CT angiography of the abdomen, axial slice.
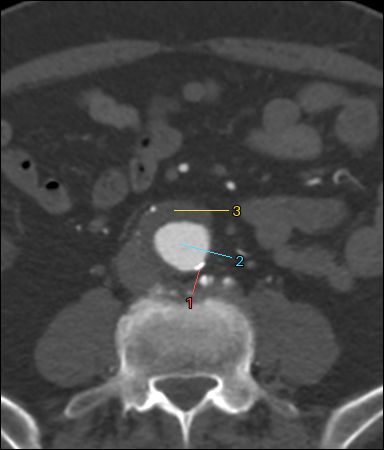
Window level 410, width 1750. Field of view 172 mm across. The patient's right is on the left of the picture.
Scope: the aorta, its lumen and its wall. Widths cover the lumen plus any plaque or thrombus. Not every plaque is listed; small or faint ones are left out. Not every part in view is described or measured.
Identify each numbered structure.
1. Calcified plaque in the abdominal aorta.
2. Contrast-filled lumen of the abdominal aorta.
3. Non-calcified wall material in the abdominal aorta.
Aneurysm of the abdominal aorta. Calcified plaque and non-calcified plaque or thrombus.